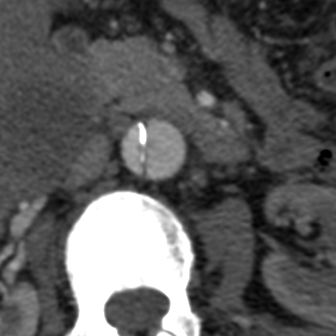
Transverse CT angiography image through the abdomen.
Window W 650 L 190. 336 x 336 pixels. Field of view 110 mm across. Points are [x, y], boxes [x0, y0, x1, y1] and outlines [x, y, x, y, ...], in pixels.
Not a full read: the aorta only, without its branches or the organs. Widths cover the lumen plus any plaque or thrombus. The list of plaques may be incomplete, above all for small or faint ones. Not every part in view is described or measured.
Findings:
Abdominal aorta [123, 121, 183, 177]: dissection, measuring 20 by 19 mm. True lumen: outline [128, 133, 136, 136, 132, 145, 135, 149, 144, 148, 144, 152, 136, 156, 140, 172, 133, 171, 123, 157, 123, 139], on the right side, near 260 HU. False lumen: outline [150, 121, 164, 121, 181, 135, 183, 158, 170, 175, 147, 175, 145, 148, 151, 140], on the left side, about 230 HU. Calcified plaque: [142, 134], on the right anterior side.
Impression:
Dissection of the abdominal aorta. Aortic wall calcification.